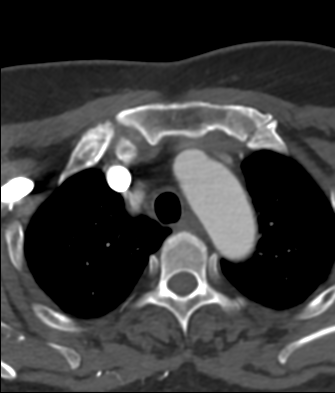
Transverse CT angiogram image through the upper chest.
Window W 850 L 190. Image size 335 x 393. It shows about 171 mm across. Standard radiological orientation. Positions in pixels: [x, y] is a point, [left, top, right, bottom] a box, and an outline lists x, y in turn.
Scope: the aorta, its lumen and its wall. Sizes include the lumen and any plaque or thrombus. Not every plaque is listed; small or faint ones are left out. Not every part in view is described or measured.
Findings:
Aortic arch outline [186, 149, 198, 149, 210, 160, 222, 164, 243, 190, 251, 209, 254, 232, 252, 246, 242, 256, 228, 257, 221, 253, 191, 207, 181, 182, 174, 172, 176, 158]: unremarkable, seen along its length, about 26 mm in width.
Summary:
Normal aorta here.